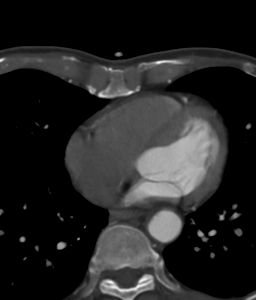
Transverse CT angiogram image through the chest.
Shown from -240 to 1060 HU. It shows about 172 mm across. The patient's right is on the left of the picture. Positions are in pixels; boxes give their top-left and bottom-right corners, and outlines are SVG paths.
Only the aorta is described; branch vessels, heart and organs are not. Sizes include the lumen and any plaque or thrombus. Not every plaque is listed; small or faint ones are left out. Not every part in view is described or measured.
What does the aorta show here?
Descending thoracic aorta: x1=148 y1=210 x2=181 y2=242
- finding: single lumen, without aneurysm or stenosis
- size: about 22 mm across
- patent lumen: about 590 HU